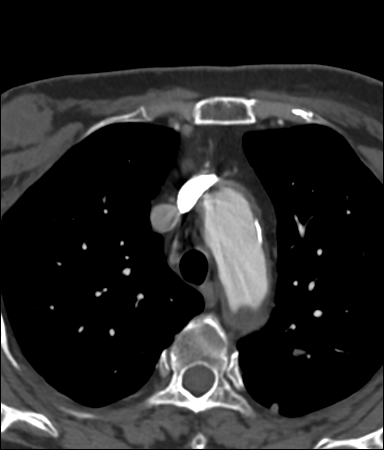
Transverse CT angiogram image through the upper chest.
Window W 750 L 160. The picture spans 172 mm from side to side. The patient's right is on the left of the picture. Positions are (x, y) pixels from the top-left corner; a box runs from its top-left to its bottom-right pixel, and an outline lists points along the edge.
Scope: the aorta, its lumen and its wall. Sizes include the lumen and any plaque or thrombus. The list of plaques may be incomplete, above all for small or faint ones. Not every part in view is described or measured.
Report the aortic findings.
[{"segment": "aortic arch", "location": "(201, 182)-(270, 327)", "finding": "not aneurysmal, dissected or narrowed", "size": "seen along its length, about 26 mm in width", "patent lumen": "outline (220, 188) (232, 188) (240, 192) (249, 204) (254, 219) (257, 239) (261, 242) (263, 251) (267, 279) (266, 294) (257, 308) (241, 306) (236, 311) (231, 311) (219, 278) (215, 257) (204, 239) (204, 212) (201, 201) (206, 193) (213, 194), about 310 HU", "non-calcified plaque or thrombus": "outline (219, 288) (224, 290) (231, 312) (235, 313) (240, 308) (256, 310) (264, 299) (267, 299) (266, 308) (253, 324) (245, 327) (234, 326) (222, 314); outline (226, 182) (239, 183) (249, 192) (257, 204) (260, 218) (254, 217) (251, 205) (243, 194) (231, 186) (225, 186)", "wall calcification": "(258, 229)"}]